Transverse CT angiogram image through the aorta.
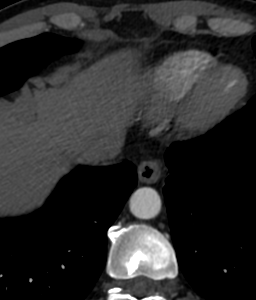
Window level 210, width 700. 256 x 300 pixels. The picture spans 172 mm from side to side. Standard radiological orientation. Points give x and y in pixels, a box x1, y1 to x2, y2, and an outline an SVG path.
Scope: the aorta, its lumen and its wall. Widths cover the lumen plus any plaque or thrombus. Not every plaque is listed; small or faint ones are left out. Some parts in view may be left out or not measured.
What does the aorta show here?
Aorta outline M141 188H150L154 190L160 201L159 210L148 218L136 216L130 208V200L133 194Z: no aneurysm, dissection or stenosis, about 21 mm across. Lumen: near 310 HU.